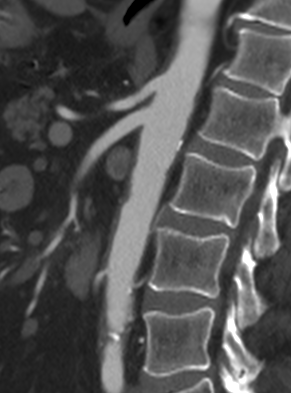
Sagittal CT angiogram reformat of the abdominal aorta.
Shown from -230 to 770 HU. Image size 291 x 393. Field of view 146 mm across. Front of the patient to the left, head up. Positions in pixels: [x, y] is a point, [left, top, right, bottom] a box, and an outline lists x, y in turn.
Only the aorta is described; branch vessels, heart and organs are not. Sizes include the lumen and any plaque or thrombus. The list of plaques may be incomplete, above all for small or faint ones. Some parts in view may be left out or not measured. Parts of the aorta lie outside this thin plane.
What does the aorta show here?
Aorta from the descending thoracic part to the abdominal part: outline [188, 0, 218, 0, 211, 16, 215, 27, 179, 136, 183, 142, 163, 171, 133, 269, 132, 327, 120, 338, 120, 362, 105, 362, 98, 319, 109, 302, 101, 264, 114, 247, 111, 219, 134, 179, 142, 121, 157, 95, 152, 83, 179, 54]
- finding: not aneurysmal, dissected or narrowed
- size: up to about 20 mm wide on this picture
- non-calcified plaque or thrombus: outline [108, 248, 112, 250, 109, 265, 104, 272, 109, 280, 108, 286, 104, 287, 101, 282, 101, 264]; outline [103, 303, 108, 304, 108, 322, 113, 330, 110, 336, 112, 342, 106, 347, 105, 354, 101, 355, 100, 347, 103, 343, 98, 341, 98, 337, 105, 338, 109, 335, 107, 332, 102, 333, 99, 327, 98, 319]; outline [119, 206, 122, 207, 119, 226, 111, 240, 110, 229, 113, 224, 111, 219]
- wall calcification: [116, 337]; [129, 290]; [180, 142]